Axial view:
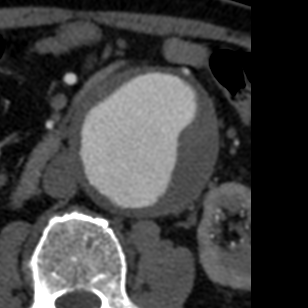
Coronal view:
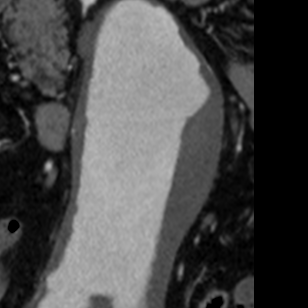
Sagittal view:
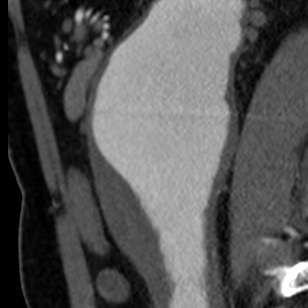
CT angiography close-ups of the aorta: axial, coronal and sagittal.
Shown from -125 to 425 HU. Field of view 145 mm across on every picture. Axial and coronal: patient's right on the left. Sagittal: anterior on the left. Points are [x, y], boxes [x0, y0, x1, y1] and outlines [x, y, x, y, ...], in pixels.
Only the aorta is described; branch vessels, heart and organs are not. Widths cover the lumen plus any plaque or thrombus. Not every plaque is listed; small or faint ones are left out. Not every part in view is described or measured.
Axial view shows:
[{"segment": "abdominal aorta", "location": "[68, 66, 216, 214]", "finding": "aneurysmal dilatation", "size": "72 x 70 mm", "contrast-filled lumen": "outline [148, 73, 170, 74, 178, 77, 194, 92, 195, 110, 192, 119, 176, 136, 174, 165, 164, 191, 146, 206, 122, 206, 89, 181, 81, 155, 82, 129, 86, 116, 94, 107, 135, 77]", "non-calcified plaque or thrombus": "[195, 157], nearly circumferential, about 40 HU"}]
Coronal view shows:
[{"segment": "abdominal aorta", "location": "[36, 0, 222, 293]", "finding": "aneurysm", "size": "greatest width here about 63 mm", "contrast-filled lumen": "[140, 98]", "non-calcified plaque or thrombus": "[56, 258]; [195, 171]"}]
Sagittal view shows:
[{"segment": "abdominal aorta", "location": "[85, 0, 242, 285]", "finding": "aneurysmal", "size": "up to about 67 mm wide on this picture", "contrast-filled lumen": "[161, 127]", "non-calcified plaque or thrombus": "[128, 221]; [213, 273]"}]
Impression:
Aneurysm of the abdominal aorta. Non-calcified plaque or thrombus.